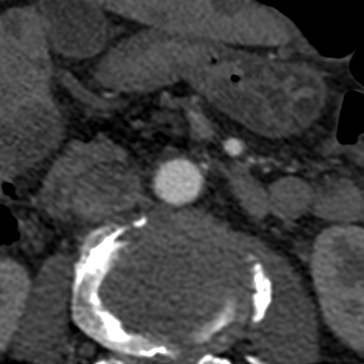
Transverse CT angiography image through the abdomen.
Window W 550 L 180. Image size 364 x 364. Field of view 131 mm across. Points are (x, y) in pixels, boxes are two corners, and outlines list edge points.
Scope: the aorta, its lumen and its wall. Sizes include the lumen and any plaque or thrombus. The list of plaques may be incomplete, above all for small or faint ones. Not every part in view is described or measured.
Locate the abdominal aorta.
(155, 161)-(199, 201).
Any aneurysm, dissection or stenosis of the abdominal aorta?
Not aneurysmal, dissected or narrowed.
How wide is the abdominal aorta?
Diameter about 15 mm.
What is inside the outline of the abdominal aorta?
Patent lumen: near 260 HU.